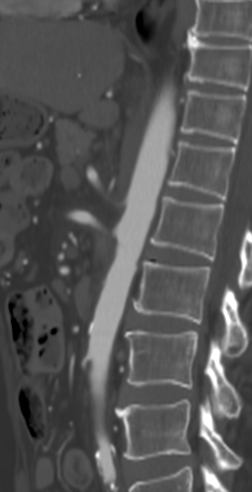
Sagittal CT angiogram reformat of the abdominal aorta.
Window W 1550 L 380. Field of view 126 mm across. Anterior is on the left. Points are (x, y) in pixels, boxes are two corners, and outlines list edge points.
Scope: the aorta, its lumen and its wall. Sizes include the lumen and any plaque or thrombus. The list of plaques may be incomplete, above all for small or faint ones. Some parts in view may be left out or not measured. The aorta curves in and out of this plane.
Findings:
Aorta from the diaphragm to the abdominal part outline (164, 91) (171, 92) (173, 109) (166, 171) (115, 333) (102, 405) (97, 405) (91, 390) (91, 362) (86, 358) (89, 340) (86, 327) (94, 318) (103, 282) (115, 258) (114, 229) (126, 207) (124, 200) (150, 117): single lumen, without aneurysm or stenosis, cut off-center by this plane. Wall calcification: (91, 327).
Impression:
No aneurysm, dissection or stenosis here. Atherosclerosis, with aortic wall calcification.